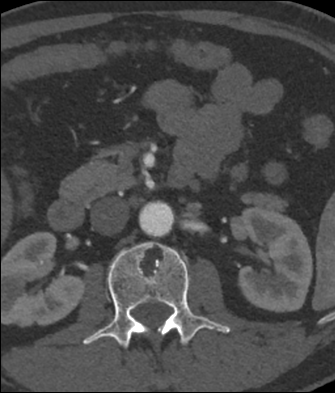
CT angiogram of the abdomen, axial slice.
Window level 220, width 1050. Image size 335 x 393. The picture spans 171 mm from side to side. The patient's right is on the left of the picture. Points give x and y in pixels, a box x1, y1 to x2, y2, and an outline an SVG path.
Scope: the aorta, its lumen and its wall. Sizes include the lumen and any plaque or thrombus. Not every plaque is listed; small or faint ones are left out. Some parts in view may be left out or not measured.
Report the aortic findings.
Abdominal aorta outline M149 203H165L171 209V228L161 235L148 233L140 225V214Z: single lumen, without aneurysm or stenosis, measuring 17 by 17 mm. Lumen: about 410 HU.